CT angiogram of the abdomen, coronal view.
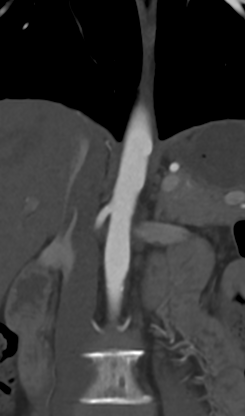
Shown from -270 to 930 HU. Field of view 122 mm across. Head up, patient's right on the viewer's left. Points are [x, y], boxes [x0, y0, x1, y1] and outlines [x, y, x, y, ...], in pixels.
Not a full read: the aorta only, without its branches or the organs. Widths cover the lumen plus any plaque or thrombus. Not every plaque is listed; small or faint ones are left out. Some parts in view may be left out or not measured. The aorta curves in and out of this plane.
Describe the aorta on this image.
Abdominal aorta: outline [138, 117, 144, 118, 151, 149, 145, 156, 143, 182, 135, 194, 129, 216, 127, 270, 121, 281, 120, 295, 117, 298, 111, 298, 106, 274, 106, 249, 112, 213, 104, 210, 113, 202, 129, 131]
- finding: not aneurysmal, dissected or narrowed
- size: cut off-center by this plane